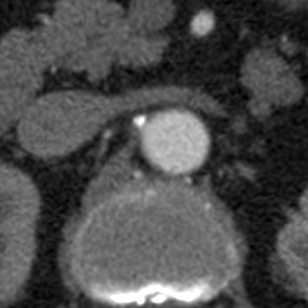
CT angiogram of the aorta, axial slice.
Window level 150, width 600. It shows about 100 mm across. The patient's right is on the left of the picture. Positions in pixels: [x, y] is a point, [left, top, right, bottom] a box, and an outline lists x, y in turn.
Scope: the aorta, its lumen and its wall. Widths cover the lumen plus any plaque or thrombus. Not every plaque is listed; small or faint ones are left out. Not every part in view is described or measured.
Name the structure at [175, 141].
Lumen of the aorta.
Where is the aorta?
[140, 108, 207, 171].
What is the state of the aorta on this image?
No aneurysm, dissection or stenosis.
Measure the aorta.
Diameter about 21 mm.
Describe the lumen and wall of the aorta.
Lumen: near 270 HU. Calcified plaque: [142, 121], on the right anterior side.